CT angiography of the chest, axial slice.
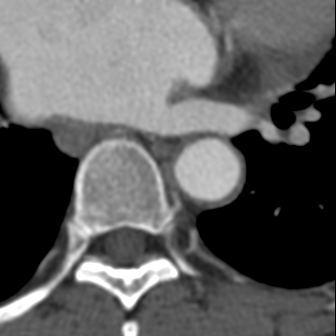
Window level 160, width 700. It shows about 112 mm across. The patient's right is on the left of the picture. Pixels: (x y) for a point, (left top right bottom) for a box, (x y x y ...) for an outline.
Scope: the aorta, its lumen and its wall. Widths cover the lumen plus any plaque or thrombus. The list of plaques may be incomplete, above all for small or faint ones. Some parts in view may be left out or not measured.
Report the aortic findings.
Descending thoracic aorta outline (199 139 224 141 239 160 237 184 218 201 195 199 180 186 174 174 174 164 180 154): normal, about 21 mm across. Contrast-filled lumen: about 330 HU.